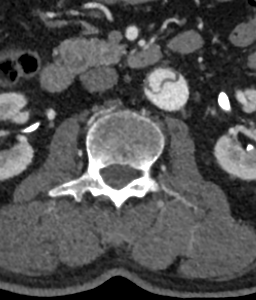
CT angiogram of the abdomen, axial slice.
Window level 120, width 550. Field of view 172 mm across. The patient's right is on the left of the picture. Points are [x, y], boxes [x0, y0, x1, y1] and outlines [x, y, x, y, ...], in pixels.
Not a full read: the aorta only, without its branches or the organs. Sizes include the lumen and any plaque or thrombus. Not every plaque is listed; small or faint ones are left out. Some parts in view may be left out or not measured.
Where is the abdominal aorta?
[146, 70, 187, 109].
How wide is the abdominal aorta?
Measuring 29 by 25 mm.
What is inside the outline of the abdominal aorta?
True lumen: outline [156, 70, 167, 70, 173, 73, 174, 77, 163, 78, 158, 86, 160, 88, 158, 91, 153, 91, 150, 85, 150, 75], on the right anterior side. False lumen: outline [181, 77, 187, 88, 187, 97, 178, 108, 168, 109, 160, 107, 146, 94, 146, 91, 158, 94, 161, 92, 160, 90, 165, 83, 175, 83], on the left posterior side, about 290 HU.
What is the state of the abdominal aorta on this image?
Dissection, with two lumens.